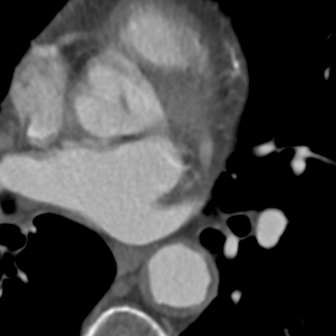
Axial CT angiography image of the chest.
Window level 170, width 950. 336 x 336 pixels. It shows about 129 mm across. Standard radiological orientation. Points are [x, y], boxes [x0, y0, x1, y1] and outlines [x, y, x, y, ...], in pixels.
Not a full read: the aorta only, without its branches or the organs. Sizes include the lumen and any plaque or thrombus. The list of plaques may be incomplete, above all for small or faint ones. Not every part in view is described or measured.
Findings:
Proximal ascending aorta [76, 62, 160, 136]: single lumen, without aneurysm or stenosis, measuring 31 by 28 mm. Contrast-filled lumen: about 310 HU.
Descending thoracic aorta [144, 244, 214, 314]: single lumen, without aneurysm or stenosis, measuring 28 by 27 mm. Contrast-filled lumen: [177, 274], near 340 HU. Non-calcified plaque or thrombus: [147, 281], on the right side; outline [160, 303, 170, 306, 191, 305, 195, 311, 170, 314, 158, 307], along the posterior wall; outline [204, 255, 211, 261, 214, 270, 214, 288, 210, 297, 207, 296, 210, 277, 202, 257], along the left wall.
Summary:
No aneurysm, dissection or stenosis here. Atherosclerosis, with non-calcified plaque or thrombus.